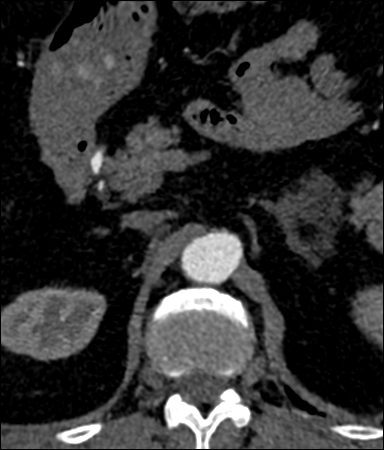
CT angiogram of the aorta, axial slice.
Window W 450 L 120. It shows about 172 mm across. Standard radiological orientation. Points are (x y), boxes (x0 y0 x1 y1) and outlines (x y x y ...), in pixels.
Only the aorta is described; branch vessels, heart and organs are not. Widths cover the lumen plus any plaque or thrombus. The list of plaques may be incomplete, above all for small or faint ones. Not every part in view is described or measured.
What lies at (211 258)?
Contrast-filled lumen of the aorta.
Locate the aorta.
(183 233 240 281).
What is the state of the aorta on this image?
Single lumen, without aneurysm or stenosis.
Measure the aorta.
About 21 mm wide, cut at a slant.
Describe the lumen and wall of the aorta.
Contrast-filled lumen: near 250 HU.